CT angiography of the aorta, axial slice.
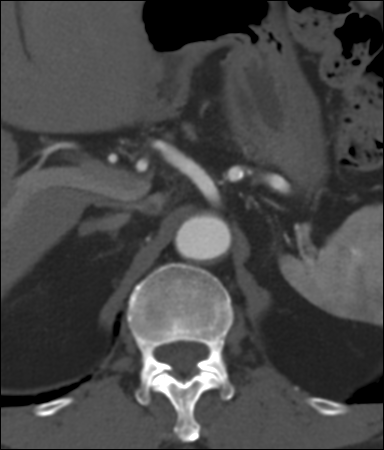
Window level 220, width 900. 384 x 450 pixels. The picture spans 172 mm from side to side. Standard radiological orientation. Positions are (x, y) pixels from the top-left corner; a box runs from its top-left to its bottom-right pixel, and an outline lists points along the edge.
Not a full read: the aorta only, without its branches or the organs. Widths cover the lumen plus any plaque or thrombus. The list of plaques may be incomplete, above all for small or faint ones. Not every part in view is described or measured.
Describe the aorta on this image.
Aorta: outline (196, 215) (216, 216) (230, 230) (230, 248) (227, 254) (215, 263) (203, 263) (183, 257) (177, 249) (177, 231) (184, 221)
- finding: single lumen, without aneurysm or stenosis
- size: 25 x 22 mm